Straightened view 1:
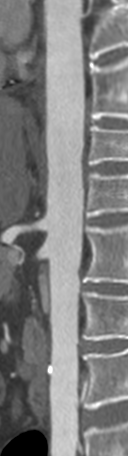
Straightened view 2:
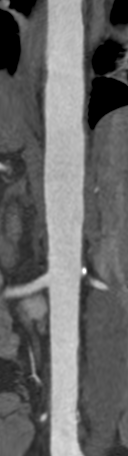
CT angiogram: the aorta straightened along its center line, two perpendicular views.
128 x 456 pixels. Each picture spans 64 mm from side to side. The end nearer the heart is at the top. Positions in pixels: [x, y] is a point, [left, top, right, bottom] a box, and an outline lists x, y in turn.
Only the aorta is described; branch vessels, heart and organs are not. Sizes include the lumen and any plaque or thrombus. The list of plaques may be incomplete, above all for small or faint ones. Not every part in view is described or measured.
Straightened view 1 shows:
Aorta from the descending thoracic part to the abdominal part [42, 0, 84, 455]: not aneurysmal, dissected or narrowed, up to about 20 mm wide on this picture. Wall calcification: [50, 369].
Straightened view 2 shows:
Aorta from the descending thoracic part to the abdominal part [42, 0, 86, 455]: not aneurysmal, dissected or narrowed, greatest width here about 20 mm. Wall calcification: [84, 270].
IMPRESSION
No aneurysm, dissection or stenosis here. Atherosclerosis, with aortic wall calcification.